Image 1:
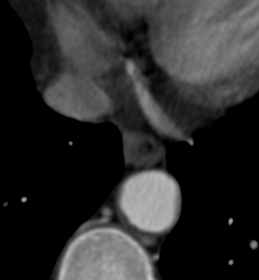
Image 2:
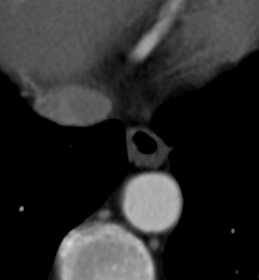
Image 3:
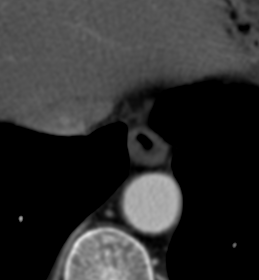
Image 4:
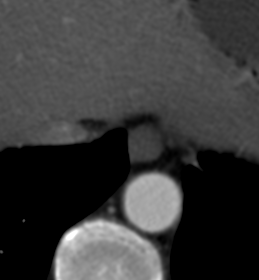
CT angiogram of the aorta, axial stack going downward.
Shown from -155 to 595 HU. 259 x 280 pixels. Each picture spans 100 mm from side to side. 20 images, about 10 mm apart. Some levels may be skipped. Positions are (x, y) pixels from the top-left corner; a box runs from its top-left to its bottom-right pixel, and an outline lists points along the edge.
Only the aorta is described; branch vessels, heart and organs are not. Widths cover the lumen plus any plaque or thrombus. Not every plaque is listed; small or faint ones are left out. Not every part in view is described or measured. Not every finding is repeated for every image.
Image 4. Descending aorta (125, 174)-(180, 230): not aneurysmal, dissected or narrowed, diameter about 22 mm.
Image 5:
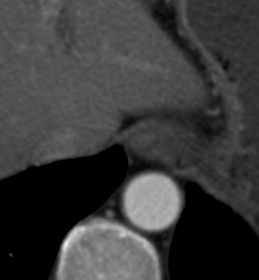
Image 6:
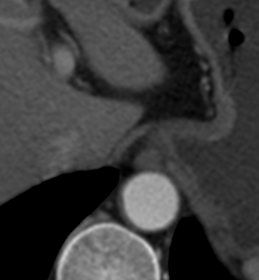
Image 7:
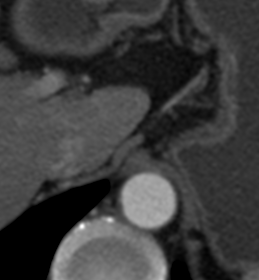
Image 5. Descending aorta (124, 174)-(178, 229): no aneurysm, dissection or stenosis, 22 x 21 mm.
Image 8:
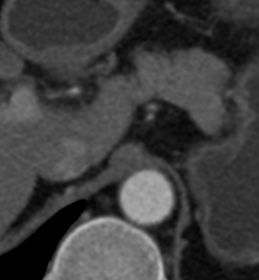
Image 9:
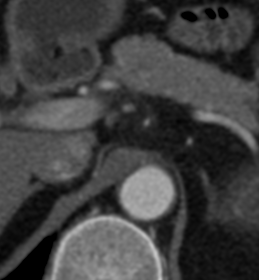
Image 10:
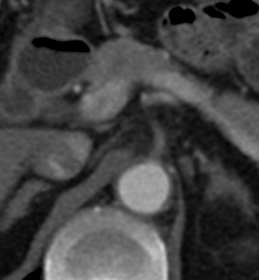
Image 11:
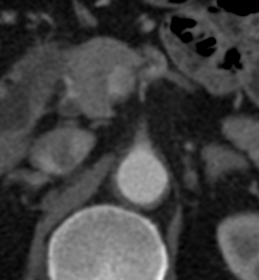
Image 8. Aorta (120, 170)-(171, 223): no aneurysm, dissection or stenosis, about 20 mm across.
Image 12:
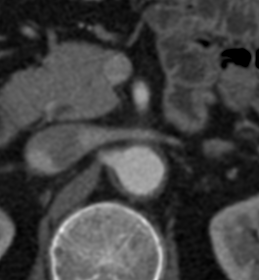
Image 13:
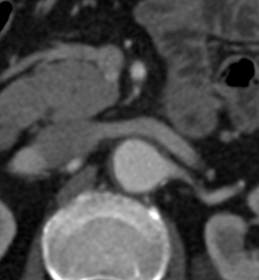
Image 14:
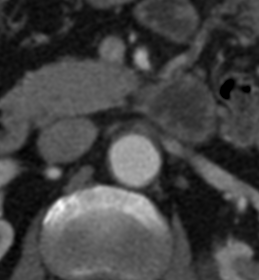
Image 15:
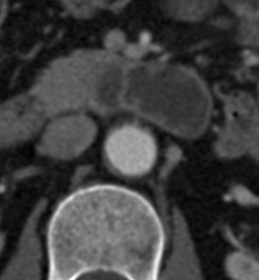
Image 14. Abdominal aorta (110, 136)-(157, 185): not aneurysmal, dissected or narrowed, diameter about 19 mm.
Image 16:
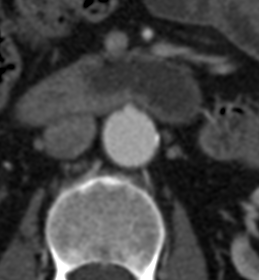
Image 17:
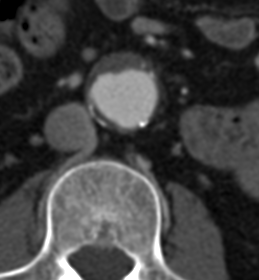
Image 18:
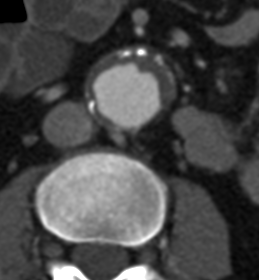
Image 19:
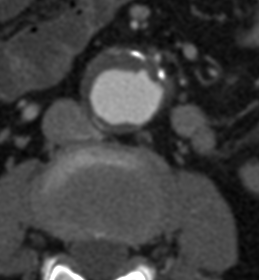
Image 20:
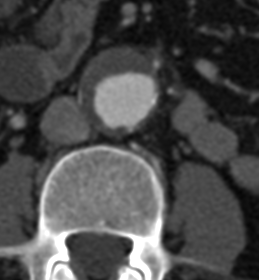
Image 20. Abdominal aorta (80, 50)-(157, 131): aneurysmal, 32 x 30 mm. Contrast-filled lumen: (123, 100), on the left posterior side. Non-calcified wall material: (114, 63), on the right anterior side.
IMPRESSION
Aneurysm of the abdominal aorta, seen from images 17 to 20, widest on image 19 (short axis about 30 mm). Calcified and non-calcified wall material.